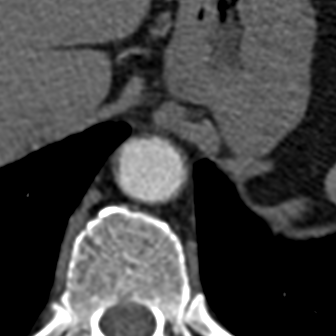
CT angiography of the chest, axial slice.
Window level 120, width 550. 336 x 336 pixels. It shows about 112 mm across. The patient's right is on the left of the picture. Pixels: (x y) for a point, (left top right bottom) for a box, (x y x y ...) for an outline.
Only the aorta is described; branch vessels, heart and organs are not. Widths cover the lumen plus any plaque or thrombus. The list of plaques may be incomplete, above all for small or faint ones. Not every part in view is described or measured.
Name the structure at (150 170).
Lumen of the descending aorta.
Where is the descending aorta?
(114 138 181 199).
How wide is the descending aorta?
Measuring 23 by 21 mm.
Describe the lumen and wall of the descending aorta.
Lumen: about 230 HU.
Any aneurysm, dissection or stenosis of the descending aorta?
No aneurysm, dissection or stenosis.